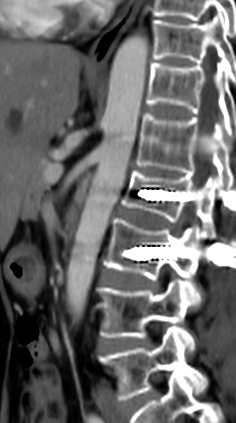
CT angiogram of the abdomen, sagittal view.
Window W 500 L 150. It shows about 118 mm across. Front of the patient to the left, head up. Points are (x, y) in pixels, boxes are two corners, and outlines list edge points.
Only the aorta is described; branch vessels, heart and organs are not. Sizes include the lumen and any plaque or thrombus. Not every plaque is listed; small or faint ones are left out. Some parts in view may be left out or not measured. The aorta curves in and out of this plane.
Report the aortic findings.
Aorta from the diaphragm to the abdominal part outline (130, 38) (142, 38) (146, 43) (145, 73) (134, 137) (130, 140) (122, 186) (116, 191) (117, 198) (94, 253) (97, 260) (83, 306) (80, 312) (75, 312) (68, 292) (70, 257) (93, 176) (99, 166) (93, 161) (95, 150) (105, 140) (100, 123) (108, 102) (113, 61): not aneurysmal, dissected or narrowed, greatest width here about 17 mm.